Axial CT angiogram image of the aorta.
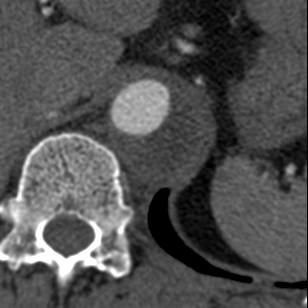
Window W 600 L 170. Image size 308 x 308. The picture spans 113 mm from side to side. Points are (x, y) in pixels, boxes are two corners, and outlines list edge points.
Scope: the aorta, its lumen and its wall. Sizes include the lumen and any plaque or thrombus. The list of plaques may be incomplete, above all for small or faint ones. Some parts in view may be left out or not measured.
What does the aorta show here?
Aorta (111, 79)-(210, 179): dissection, 38 x 37 mm. True lumen: outline (140, 81) (153, 81) (164, 87) (168, 95) (167, 104) (157, 126) (146, 133) (131, 133) (116, 125) (112, 109) (116, 98), along the right anterior wall, about 260 HU. Non-calcified wall material: (175, 144), along the left posterior wall, near 20 HU.